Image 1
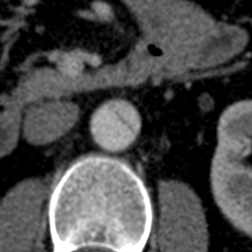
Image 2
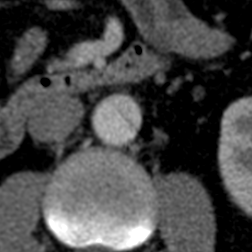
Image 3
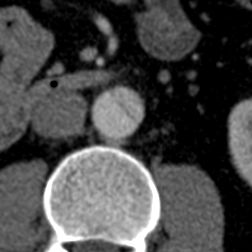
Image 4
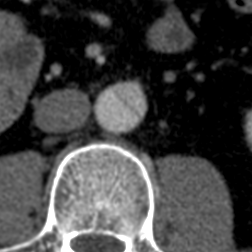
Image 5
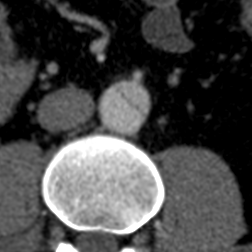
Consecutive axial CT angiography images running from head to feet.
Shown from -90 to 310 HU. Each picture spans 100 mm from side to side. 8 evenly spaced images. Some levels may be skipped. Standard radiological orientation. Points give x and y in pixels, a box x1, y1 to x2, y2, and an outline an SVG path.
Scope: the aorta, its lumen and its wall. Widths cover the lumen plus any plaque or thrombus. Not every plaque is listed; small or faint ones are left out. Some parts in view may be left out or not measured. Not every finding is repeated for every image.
Image 5. Abdominal aorta x1=102 y1=82 x2=148 y2=132: dissection, measuring 21 by 18 mm. True lumen: (x=136, y=94), along the left anterior wall. False lumen: (x=119, y=117), on the right posterior side, about 160 HU.
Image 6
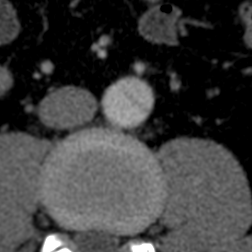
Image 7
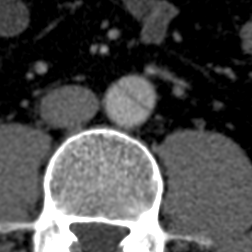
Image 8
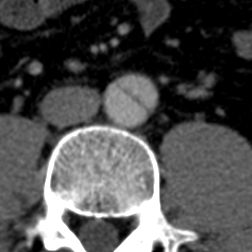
Image 7. Abdominal aorta x1=107 y1=79 x2=151 y2=125: dissection, measuring 20 by 17 mm. True lumen: (x=140, y=89), along the left anterior wall. False lumen: (x=123, y=109), on the right posterior side, about 150 HU.
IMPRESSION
Dissection of the abdominal aorta, seen from images 1 to 8, widest on image 3 (short axis about 19 mm).